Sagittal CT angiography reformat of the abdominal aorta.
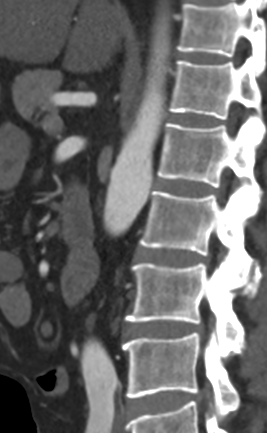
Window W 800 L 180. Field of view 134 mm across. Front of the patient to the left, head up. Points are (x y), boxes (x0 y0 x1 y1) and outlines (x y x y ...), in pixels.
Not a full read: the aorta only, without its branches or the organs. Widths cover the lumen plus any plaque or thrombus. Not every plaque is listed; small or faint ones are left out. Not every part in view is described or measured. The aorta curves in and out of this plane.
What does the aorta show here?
[{"segment": "aorta from the diaphragm to the abdominal part", "location": "outline (153 77 161 79 159 89 163 102 159 128 150 150 152 181 145 201 126 229 121 232 111 232 105 220 111 171 124 143 136 126 140 108 147 96 148 83 152 82)", "finding": "normal", "size": "greatest width here about 20 mm"},
{"segment": "abdominal aorta", "location": "(82 342 118 399)", "finding": "normal", "size": "up to about 16 mm wide on this picture"}]